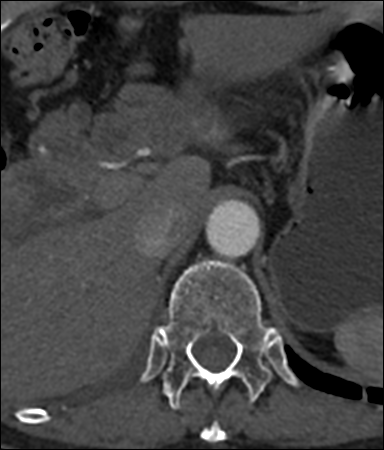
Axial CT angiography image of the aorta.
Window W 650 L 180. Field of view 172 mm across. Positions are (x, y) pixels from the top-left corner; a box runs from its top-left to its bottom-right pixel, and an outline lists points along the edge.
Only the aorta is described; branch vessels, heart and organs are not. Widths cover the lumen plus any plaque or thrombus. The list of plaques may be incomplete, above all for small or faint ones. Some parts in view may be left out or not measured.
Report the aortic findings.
Aorta: (209, 203)-(257, 254)
- finding: no aneurysm, dissection or stenosis
- size: 24 x 22 mm